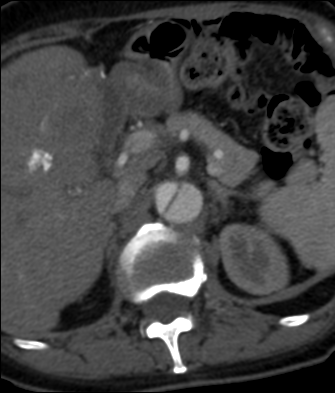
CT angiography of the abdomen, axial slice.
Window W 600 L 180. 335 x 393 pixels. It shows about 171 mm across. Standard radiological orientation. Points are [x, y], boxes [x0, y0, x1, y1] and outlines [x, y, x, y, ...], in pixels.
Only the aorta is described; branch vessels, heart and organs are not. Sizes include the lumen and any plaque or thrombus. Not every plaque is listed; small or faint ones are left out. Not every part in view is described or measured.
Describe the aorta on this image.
Abdominal aorta: [156, 182, 201, 222]
- finding: dissection, with two lumens
- size: measuring 24 by 20 mm
- true lumen: [165, 193], along the right anterior wall, about 260 HU
- false lumen: [186, 205], along the left posterior wall, near 220 HU